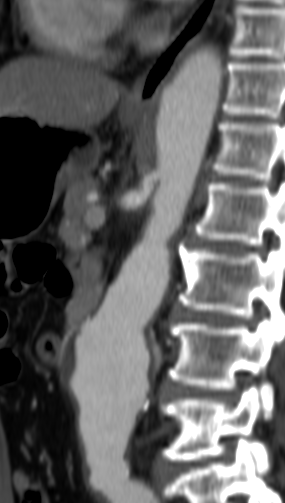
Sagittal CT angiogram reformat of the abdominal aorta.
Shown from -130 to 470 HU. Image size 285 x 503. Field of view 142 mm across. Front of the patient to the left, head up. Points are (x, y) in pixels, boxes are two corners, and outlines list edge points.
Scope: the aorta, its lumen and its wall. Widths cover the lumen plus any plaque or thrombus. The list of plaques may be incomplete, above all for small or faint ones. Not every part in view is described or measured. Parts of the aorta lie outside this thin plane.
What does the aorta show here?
Aorta from the diaphragm to the abdominal part outline (200, 51) (216, 56) (221, 74) (191, 192) (170, 235) (179, 240) (172, 276) (117, 279) (119, 266) (145, 235) (154, 213) (156, 190) (147, 175) (158, 165) (157, 120) (164, 90): mild dilatation in the abdominal part, up to about 26 mm wide on this picture. Non-calcified plaque or thrombus: outline (169, 237) (177, 237) (179, 240) (173, 256) (172, 274) (169, 273) (169, 251) (166, 245).
Abdominal aorta (59, 277)-(170, 456): aneurysm, up to about 45 mm wide on this picture. Non-calcified plaque or thrombus: (67, 363); (138, 416); (146, 329).